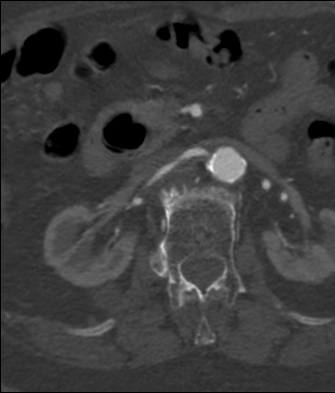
CT angiography of the abdomen, axial slice.
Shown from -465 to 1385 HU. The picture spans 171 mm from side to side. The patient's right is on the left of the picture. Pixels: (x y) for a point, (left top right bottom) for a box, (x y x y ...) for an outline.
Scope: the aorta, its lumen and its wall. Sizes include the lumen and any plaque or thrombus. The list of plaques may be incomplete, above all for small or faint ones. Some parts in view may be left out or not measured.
FINDINGS
Abdominal aorta (206 147 247 184): not aneurysmal, dissected or narrowed, 21 x 18 mm. Patent lumen: outline (220 147 232 147 241 157 240 172 237 176 226 178 224 181 215 177 216 174 220 175 215 162 215 159 220 159 221 155 217 151), near 700 HU. Wall calcification: (211 168), on the right side; (231 180), along the left posterior wall.
Summary:
No aneurysm, dissection or stenosis here. Aortic wall calcification.